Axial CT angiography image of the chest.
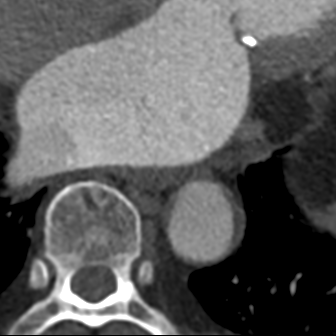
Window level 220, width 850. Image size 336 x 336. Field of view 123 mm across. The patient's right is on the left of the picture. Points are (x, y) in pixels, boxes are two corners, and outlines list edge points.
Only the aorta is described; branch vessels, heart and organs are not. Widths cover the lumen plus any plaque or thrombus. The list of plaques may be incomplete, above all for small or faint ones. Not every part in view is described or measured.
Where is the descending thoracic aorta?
Outline (192, 182) (214, 184) (231, 195) (244, 214) (244, 232) (238, 243) (230, 251) (209, 260) (184, 256) (173, 246) (164, 228) (164, 210) (170, 198).
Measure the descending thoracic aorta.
About 29 mm across.
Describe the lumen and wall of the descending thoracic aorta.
Contrast-filled lumen: outline (192, 182) (214, 184) (231, 212) (231, 235) (227, 245) (218, 256) (208, 260) (185, 256) (173, 246) (170, 238) (170, 222) (179, 193), about 250 HU. Non-calcified plaque or thrombus: (168, 212), on the right side; outline (227, 194) (238, 202) (244, 214) (244, 232) (230, 251) (226, 247) (232, 236) (232, 212) (225, 199), along the left wall.
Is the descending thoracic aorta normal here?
Single lumen, without aneurysm or stenosis.